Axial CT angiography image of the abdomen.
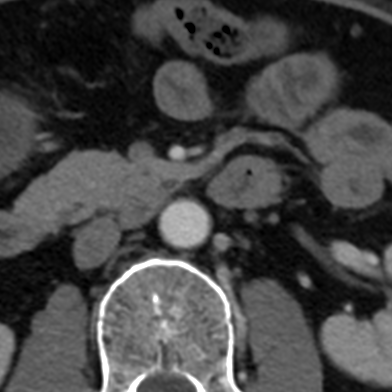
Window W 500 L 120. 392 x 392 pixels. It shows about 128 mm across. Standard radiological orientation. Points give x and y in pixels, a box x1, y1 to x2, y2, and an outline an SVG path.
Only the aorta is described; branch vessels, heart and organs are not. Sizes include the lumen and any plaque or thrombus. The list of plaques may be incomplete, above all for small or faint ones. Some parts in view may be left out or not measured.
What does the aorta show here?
Abdominal aorta x1=161 y1=202 x2=205 y2=244: no aneurysm, dissection or stenosis, measuring 15 by 14 mm.